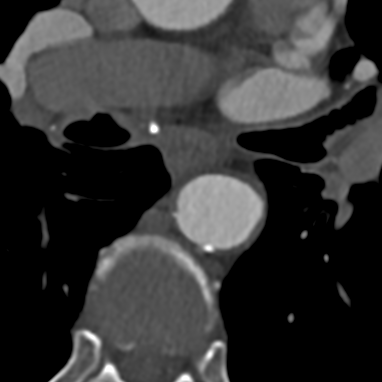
Transverse CT angiogram image through the chest.
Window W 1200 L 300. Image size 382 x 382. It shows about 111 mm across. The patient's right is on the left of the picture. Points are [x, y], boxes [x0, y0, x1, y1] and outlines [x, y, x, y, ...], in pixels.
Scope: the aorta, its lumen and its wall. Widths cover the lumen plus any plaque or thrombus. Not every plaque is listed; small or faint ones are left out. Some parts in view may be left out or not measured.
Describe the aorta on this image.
Descending thoracic aorta [174, 175, 263, 252]: not aneurysmal, dissected or narrowed, 26 x 23 mm. Contrast-filled lumen: near 460 HU. Calcified plaque: [208, 247], along the posterior wall.